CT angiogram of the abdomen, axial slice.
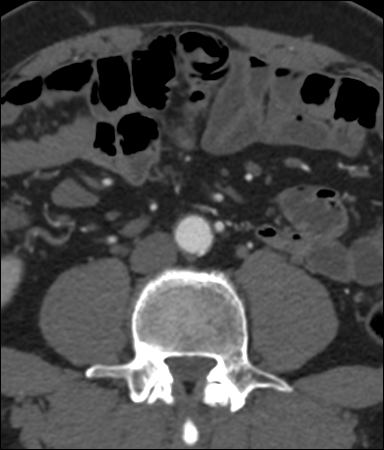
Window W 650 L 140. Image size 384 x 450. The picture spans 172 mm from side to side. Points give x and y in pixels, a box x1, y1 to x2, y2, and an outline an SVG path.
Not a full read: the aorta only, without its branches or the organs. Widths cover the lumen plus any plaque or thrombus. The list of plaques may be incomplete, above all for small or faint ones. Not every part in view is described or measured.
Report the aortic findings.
Abdominal aorta x1=176 y1=216 x2=210 y2=252: single lumen, without aneurysm or stenosis, measuring 17 by 16 mm. Patent lumen: about 300 HU.